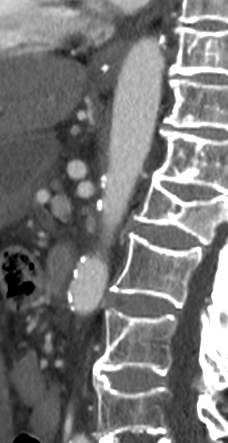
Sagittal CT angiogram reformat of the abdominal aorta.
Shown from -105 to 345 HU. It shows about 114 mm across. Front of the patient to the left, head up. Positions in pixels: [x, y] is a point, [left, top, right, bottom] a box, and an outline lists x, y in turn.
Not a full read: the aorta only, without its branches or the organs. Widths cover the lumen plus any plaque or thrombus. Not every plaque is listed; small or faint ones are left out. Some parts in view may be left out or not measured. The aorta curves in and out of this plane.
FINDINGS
Aorta from the diaphragm to the abdominal part outline [159, 38, 164, 38, 165, 49, 159, 50, 163, 66, 159, 70, 159, 96, 148, 149, 141, 169, 133, 178, 118, 221, 108, 226, 106, 215, 97, 205, 105, 197, 101, 181, 110, 167, 108, 153, 119, 77, 129, 53, 140, 41]: not aneurysmal, dissected or narrowed, up to about 21 mm wide on this picture. Calcified plaque: [99, 204]; [104, 178]; [161, 40].
Abdominal aorta [67, 258, 106, 310]: no aneurysm, dissection or stenosis, greatest width here about 16 mm. Calcified plaque: [70, 298]; [75, 272]; [82, 259].
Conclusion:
No aneurysm, dissection or stenosis here. Atherosclerosis, with aortic wall calcification.